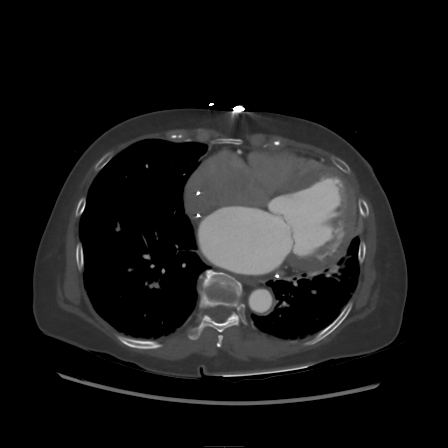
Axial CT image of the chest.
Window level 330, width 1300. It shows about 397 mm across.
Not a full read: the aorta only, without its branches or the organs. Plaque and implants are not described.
Aortic parts shown: descending aorta.
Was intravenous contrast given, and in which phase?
Contrast-enhanced, arterial phase. Attenuation in the aorta is near 480 HU.
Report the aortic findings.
No aneurysm or dissection.